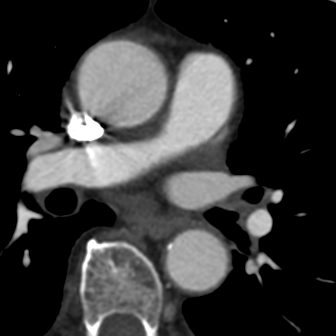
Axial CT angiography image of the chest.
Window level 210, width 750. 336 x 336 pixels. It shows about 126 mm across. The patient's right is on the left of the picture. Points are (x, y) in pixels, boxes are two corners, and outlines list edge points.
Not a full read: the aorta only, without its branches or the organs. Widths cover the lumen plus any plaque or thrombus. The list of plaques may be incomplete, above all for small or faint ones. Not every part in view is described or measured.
Findings:
Ascending aorta outline (116, 40) (127, 40) (151, 51) (167, 76) (165, 98) (160, 107) (142, 123) (131, 127) (117, 127) (102, 116) (91, 116) (82, 109) (78, 95) (78, 73) (84, 58) (97, 45): not aneurysmal, dissected or narrowed, diameter about 33 mm.
Descending aorta outline (188, 230) (203, 230) (213, 235) (226, 251) (224, 275) (206, 290) (188, 290) (179, 286) (166, 269) (168, 244): not aneurysmal, dissected or narrowed, measuring 23 by 23 mm. Wall calcification: (170, 246), on the right anterior side.
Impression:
No aneurysm, dissection or stenosis here. Atherosclerosis, with calcified plaque.